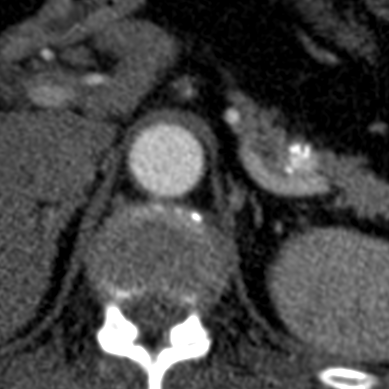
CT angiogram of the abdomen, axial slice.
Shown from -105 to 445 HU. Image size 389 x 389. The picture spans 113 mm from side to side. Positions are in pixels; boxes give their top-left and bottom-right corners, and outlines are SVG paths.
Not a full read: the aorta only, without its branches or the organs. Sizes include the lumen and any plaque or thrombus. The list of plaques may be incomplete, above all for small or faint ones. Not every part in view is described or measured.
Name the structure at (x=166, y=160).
Lumen of the abdominal aorta.
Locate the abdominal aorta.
Outline M156 124L181 126L198 141L203 153L196 182L172 197H156L130 169V152L137 136Z.
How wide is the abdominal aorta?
Diameter about 21 mm.
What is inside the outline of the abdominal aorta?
Lumen: near 290 HU.
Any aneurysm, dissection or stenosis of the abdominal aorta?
Not aneurysmal, dissected or narrowed.